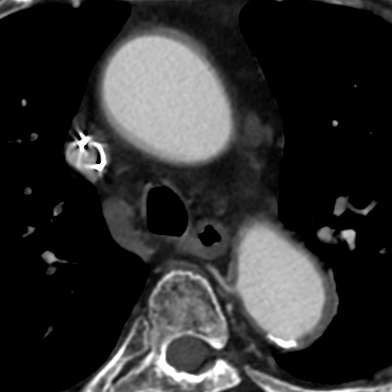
CT angiogram of the chest, axial slice.
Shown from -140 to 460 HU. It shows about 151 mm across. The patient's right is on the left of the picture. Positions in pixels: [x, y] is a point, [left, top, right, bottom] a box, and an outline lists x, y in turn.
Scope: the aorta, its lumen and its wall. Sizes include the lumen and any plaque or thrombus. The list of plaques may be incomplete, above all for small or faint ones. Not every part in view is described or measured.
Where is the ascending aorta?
Outline [142, 37, 163, 37, 184, 46, 207, 67, 217, 82, 226, 102, 229, 131, 226, 140, 212, 154, 198, 159, 181, 159, 166, 154, 128, 132, 109, 109, 105, 100, 105, 77, 110, 62, 128, 42].
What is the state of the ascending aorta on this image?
Borderline in width, below aneurysm size; no dissection or stenosis.
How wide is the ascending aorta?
Short axis about 39 mm (oblique cut).
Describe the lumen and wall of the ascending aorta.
Patent lumen: about 310 HU.
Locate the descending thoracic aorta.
Outline [251, 230, 274, 233, 298, 252, 319, 278, 323, 291, 321, 310, 316, 322, 300, 334, 297, 345, 281, 345, 272, 340, 249, 312, 240, 292, 240, 248].
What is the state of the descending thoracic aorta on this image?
Not aneurysmal, dissected or narrowed.
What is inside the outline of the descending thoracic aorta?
Patent lumen: near 300 HU. Wall calcification: [284, 344], along the posterior wall.
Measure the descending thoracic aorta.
Short axis about 29 mm (oblique cut).